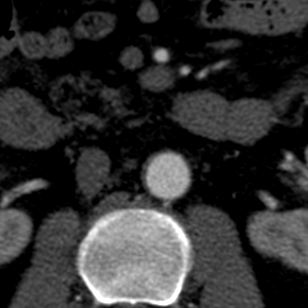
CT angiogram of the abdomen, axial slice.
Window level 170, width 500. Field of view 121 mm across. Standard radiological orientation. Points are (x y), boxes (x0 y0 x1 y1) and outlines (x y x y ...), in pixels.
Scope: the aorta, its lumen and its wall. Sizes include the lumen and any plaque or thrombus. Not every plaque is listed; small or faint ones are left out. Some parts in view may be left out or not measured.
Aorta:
Abdominal aorta (148 154 188 196): no aneurysm, dissection or stenosis, measuring 17 by 16 mm. Lumen: about 240 HU.
Conclusion:
No aneurysm, dissection or stenosis here.